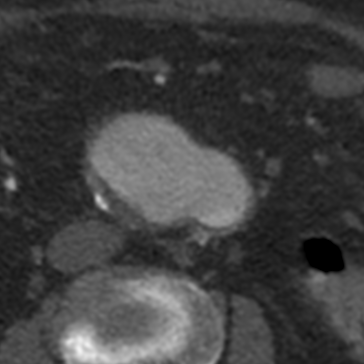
CT angiogram of the abdomen, axial slice.
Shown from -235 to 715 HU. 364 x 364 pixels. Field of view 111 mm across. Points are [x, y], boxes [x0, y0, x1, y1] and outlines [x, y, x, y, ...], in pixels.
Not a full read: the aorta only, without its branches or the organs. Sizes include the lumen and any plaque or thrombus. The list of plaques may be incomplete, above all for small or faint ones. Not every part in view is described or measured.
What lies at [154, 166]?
Lumen of the abdominal aorta.
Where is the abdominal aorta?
Outline [114, 113, 160, 115, 227, 153, 251, 182, 251, 213, 239, 225, 219, 227, 194, 242, 164, 242, 138, 234, 100, 207, 93, 200, 89, 174, 89, 133, 100, 120].
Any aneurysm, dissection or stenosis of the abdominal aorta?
Aneurysmal dilatation.
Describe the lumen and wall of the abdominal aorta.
Lumen: outline [125, 115, 165, 118, 199, 148, 231, 158, 251, 189, 247, 208, 235, 227, 209, 227, 193, 216, 168, 223, 149, 220, 91, 169, 89, 154, 93, 141, 102, 129], about 240 HU. Non-calcified wall material: outline [110, 115, 115, 120, 102, 128, 96, 139, 90, 139, 91, 129], on the right anterior side; outline [94, 174, 149, 221, 168, 224, 193, 217, 212, 231, 193, 242, 164, 242, 138, 234, 110, 212, 111, 204, 91, 180], along the posterior wall. Calcified plaque: [98, 199], along the right wall.
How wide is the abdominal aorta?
Short axis about 35 mm (oblique cut).